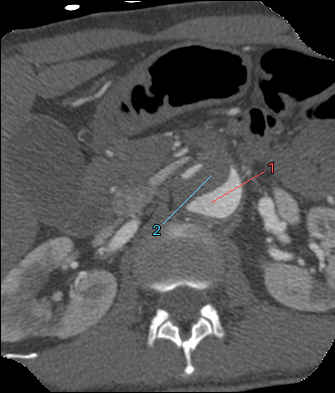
Transverse CT angiography image through the abdomen.
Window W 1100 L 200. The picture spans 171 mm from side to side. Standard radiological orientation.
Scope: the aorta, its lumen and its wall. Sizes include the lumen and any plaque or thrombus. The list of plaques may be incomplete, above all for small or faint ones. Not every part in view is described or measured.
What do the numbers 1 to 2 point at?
1. Contrast-filled lumen of the abdominal aorta.
2. Non-calcified wall material in the abdominal aorta.
Aneurysm of the abdominal aorta. Non-calcified plaque or thrombus.